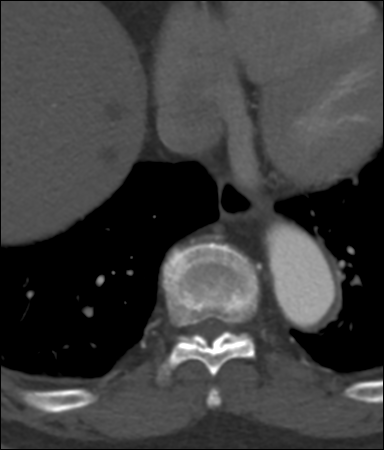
Axial CT angiography image of the chest.
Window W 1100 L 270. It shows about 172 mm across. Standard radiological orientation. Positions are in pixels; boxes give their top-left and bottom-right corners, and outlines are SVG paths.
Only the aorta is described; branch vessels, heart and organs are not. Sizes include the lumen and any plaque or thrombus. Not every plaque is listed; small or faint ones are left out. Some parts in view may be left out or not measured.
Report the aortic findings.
Descending thoracic aorta x1=269 y1=227 x2=341 y2=329: no aneurysm, dissection or stenosis, about 29 mm wide, cut at a slant. Lumen: about 410 HU. Non-calcified plaque or thrombus: outline M335 285L339 286L341 293L338 311L331 321L310 329L332 304L335 298Z, along the left posterior wall; outline M324 254H328L335 264L338 283L333 281Z, on the left side.